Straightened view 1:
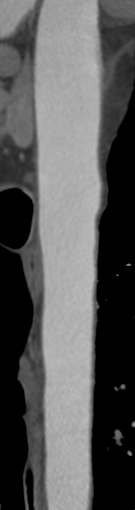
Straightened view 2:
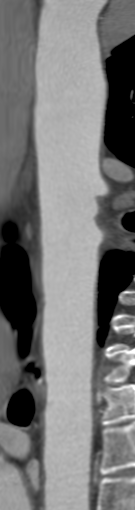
Straightened (curved planar) CT angiography reformats of the aorta in two planes at right angles.
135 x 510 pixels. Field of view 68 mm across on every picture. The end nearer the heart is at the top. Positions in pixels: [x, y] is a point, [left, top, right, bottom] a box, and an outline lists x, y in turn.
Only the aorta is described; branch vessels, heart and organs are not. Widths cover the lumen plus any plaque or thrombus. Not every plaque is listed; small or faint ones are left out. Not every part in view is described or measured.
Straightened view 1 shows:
Aorta from the ascending part to the descending thoracic part: [34, 0, 101, 509]
- finding: not aneurysmal, dissected or narrowed
- size: up to about 33 mm wide on this picture
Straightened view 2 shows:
Aorta from the ascending part to the descending thoracic part: [34, 0, 105, 509]
- finding: not aneurysmal, dissected or narrowed
- size: up to about 34 mm wide on this picture
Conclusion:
No aneurysm, dissection or stenosis here.